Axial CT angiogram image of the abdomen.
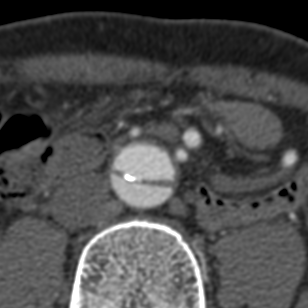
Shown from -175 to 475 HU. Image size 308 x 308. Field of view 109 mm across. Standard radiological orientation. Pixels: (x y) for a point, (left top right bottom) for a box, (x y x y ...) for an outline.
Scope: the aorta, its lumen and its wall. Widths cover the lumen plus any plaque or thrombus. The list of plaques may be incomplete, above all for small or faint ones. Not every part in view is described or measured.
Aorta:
Abdominal aorta outline (135 144 154 146 170 160 170 193 157 204 130 204 112 184 112 164 118 150): dissected, with a true and a false lumen, 23 x 21 mm. True lumen: (148 161), along the anterior wall, near 300 HU. False lumen: outline (114 176 122 184 128 182 137 188 168 188 170 193 157 204 130 204 114 188), along the posterior wall, about 270 HU. Wall calcification: (128 177), along the right wall.
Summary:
Dissection of the abdominal aorta. Calcified plaque.